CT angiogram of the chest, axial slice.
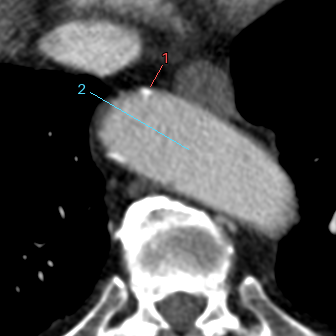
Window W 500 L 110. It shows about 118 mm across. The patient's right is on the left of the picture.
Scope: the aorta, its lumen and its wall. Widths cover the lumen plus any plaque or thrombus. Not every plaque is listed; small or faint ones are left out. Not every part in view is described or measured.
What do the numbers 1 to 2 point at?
1. Wall calcification in the descending thoracic aorta.
2. Patent lumen of the descending thoracic aorta.
No aneurysm, dissection or stenosis here. Calcified plaque and non-calcified plaque or thrombus.